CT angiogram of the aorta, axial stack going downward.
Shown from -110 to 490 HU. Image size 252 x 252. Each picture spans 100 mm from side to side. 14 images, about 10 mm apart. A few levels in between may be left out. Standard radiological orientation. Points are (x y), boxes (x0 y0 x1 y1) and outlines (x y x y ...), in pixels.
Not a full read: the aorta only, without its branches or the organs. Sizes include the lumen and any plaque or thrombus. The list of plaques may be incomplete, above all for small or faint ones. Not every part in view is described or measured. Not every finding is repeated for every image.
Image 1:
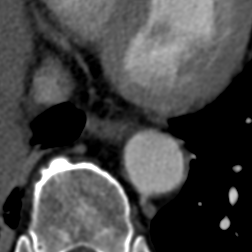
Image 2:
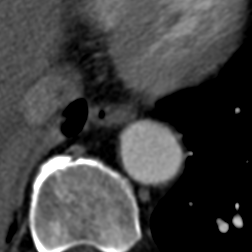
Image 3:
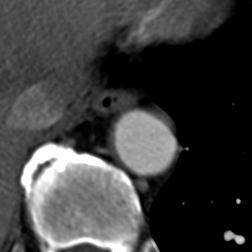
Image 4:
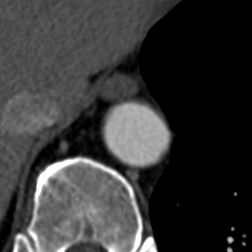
Image 2. Descending thoracic aorta (123 123 179 181): not aneurysmal, dissected or narrowed, 25 x 22 mm.
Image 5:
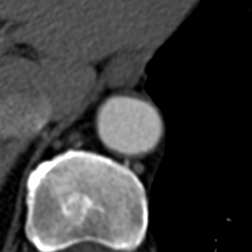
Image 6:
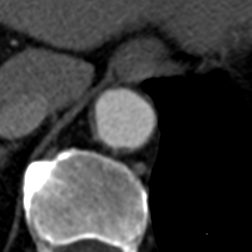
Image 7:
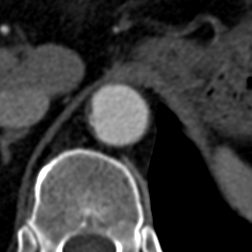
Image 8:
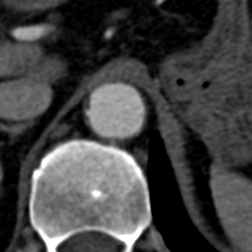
Image 6. Aorta (91 91 152 145): no aneurysm, dissection or stenosis, 25 x 22 mm.
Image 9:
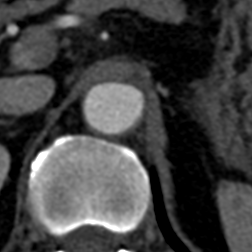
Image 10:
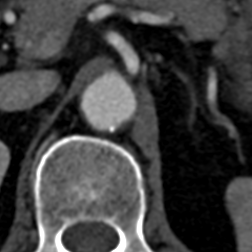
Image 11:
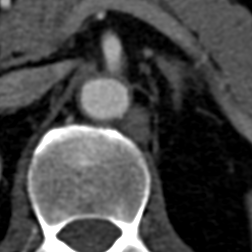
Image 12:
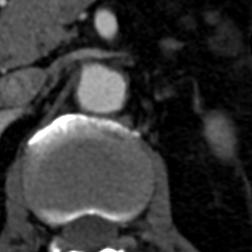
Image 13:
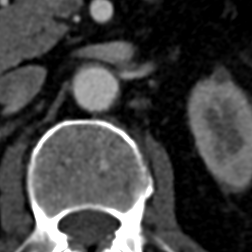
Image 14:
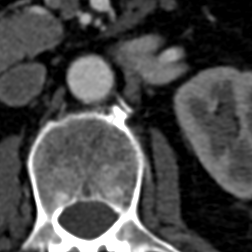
Image 14. Abdominal aorta (69 58 113 101): single lumen, without aneurysm or stenosis, about 18 mm across.
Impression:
No aneurysm, dissection or stenosis on these images. Atherosclerosis, with non-calcified plaque or thrombus.